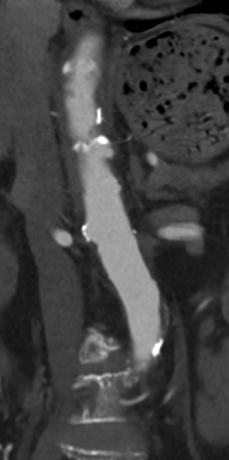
CT angiography of the abdomen, coronal view.
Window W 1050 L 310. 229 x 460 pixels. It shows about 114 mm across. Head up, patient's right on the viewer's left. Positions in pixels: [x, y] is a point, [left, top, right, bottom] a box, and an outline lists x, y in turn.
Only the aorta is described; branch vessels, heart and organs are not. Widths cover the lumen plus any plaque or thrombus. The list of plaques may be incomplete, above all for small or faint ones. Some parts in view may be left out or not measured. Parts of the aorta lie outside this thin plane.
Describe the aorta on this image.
Aorta from the diaphragm to the abdominal part outline [87, 36, 97, 41, 92, 99, 105, 102, 103, 123, 111, 130, 104, 132, 111, 144, 105, 161, 122, 186, 119, 197, 130, 228, 138, 232, 138, 251, 169, 314, 162, 353, 149, 360, 135, 357, 122, 298, 96, 243, 81, 229, 85, 188, 81, 155, 68, 132, 70, 77, 62, 68]: single lumen, without dissection or stenosis; this cut does not show the true width, only partly in this plane. Non-calcified plaque or thrombus: [100, 104]; outline [103, 124, 109, 129, 103, 134, 98, 134, 94, 127]; outline [160, 306, 165, 308, 169, 314, 165, 322, 168, 327, 163, 335, 160, 334]. Wall calcification: [66, 68]; [84, 227]; [98, 119]; [102, 140]; [156, 349].